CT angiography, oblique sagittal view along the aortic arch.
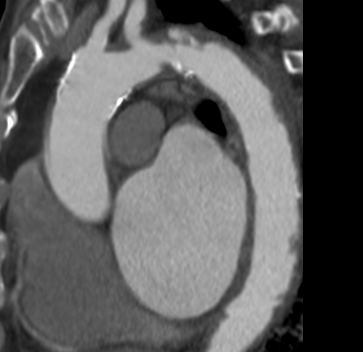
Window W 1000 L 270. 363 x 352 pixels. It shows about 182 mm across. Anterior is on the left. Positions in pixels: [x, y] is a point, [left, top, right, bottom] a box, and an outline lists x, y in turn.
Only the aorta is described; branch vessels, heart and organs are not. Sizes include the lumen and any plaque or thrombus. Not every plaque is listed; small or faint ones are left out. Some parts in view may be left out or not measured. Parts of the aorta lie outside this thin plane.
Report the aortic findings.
Aorta from the ascending part to the descending thoracic part [41, 26, 302, 351]: single lumen, without aneurysm or stenosis, greatest width here about 34 mm. Non-calcified plaque or thrombus: outline [122, 36, 129, 45, 127, 50, 108, 50, 107, 47, 112, 43, 117, 43]; outline [181, 26, 203, 28, 206, 31, 212, 31, 217, 36, 224, 36, 226, 41, 234, 43, 235, 48, 248, 53, 253, 61, 251, 64, 255, 68, 263, 68, 265, 77, 261, 79, 253, 73, 229, 47, 214, 40, 199, 43, 186, 30, 181, 30]; outline [293, 276, 297, 278, 296, 287, 293, 289, 295, 291, 293, 299, 280, 312, 274, 314, 274, 308, 281, 304, 282, 296, 289, 289]. Wall calcification: [70, 66]; [72, 62]; [119, 101]; [179, 66].